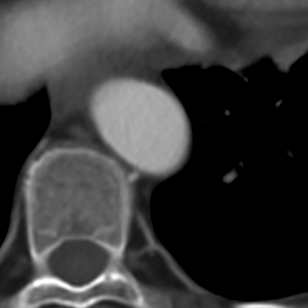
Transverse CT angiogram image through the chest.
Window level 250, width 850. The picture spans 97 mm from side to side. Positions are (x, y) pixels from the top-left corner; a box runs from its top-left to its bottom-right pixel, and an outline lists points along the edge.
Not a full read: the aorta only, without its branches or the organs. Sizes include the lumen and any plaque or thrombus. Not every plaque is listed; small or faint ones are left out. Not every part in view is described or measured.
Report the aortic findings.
Descending aorta: outline (117, 84) (144, 84) (174, 103) (182, 118) (182, 140) (180, 151) (169, 166) (158, 170) (141, 168) (124, 157) (102, 133) (96, 107)
- finding: single lumen, without aneurysm or stenosis
- size: about 23 mm wide, cut at a slant